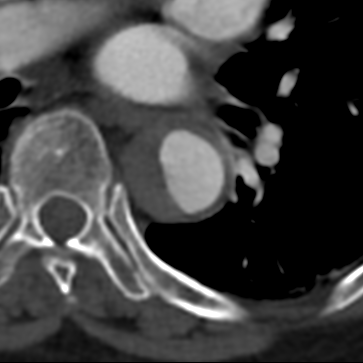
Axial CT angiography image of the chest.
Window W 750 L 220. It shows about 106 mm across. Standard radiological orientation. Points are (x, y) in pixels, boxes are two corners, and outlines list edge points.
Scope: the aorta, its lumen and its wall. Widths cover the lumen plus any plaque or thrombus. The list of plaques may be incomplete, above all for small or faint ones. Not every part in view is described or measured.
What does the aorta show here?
[{"segment": "descending thoracic aorta", "location": "(136, 124)-(229, 217)", "finding": "dissection, with two lumens", "size": "diameter about 28 mm", "true lumen": "outline (173, 131) (189, 131) (205, 140) (220, 155) (224, 166) (224, 183) (213, 203) (194, 213) (187, 213) (172, 198) (165, 180) (161, 145), about 330 HU", "false lumen": "(151, 180), on the right side, near 60 HU"}]